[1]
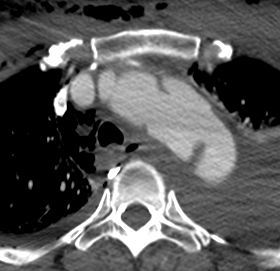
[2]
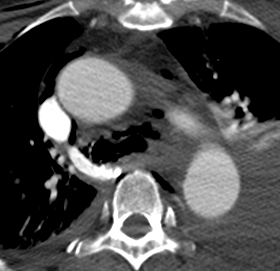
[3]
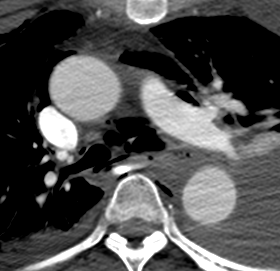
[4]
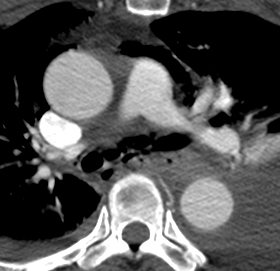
Consecutive axial CT angiography images running from head to feet.
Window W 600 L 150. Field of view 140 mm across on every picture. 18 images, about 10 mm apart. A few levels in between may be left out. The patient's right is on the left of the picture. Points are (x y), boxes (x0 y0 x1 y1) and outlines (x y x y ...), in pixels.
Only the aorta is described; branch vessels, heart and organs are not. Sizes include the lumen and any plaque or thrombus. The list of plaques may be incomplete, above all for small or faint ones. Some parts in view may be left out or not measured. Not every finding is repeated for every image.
Image 1. Aortic arch outline (103 71 117 75 129 71 147 72 157 79 172 78 184 82 199 94 231 134 235 159 227 176 217 183 206 181 196 172 192 161 182 160 153 137 145 126 121 116 101 98 88 98 88 86): dissection, cut lengthwise, about 30 mm wide. True lumen: (134 93). False lumen: (175 136); (180 90).
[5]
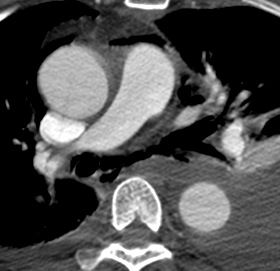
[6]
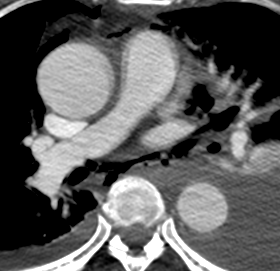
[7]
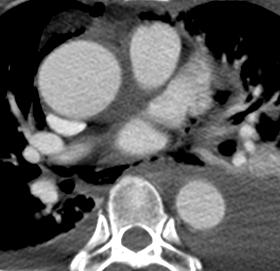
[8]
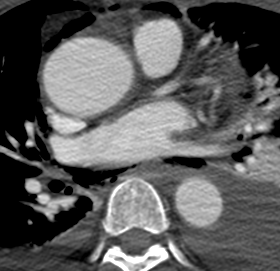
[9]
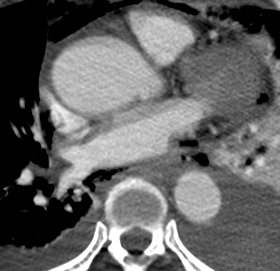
Image 7. Ascending aorta outline (78 40 97 43 108 50 117 60 121 78 114 97 99 112 86 117 67 117 56 113 44 101 39 89 39 71 42 64 55 50 63 44): mildly dilated, 42 x 38 mm. Descending thoracic aorta outline (198 180 209 182 224 201 223 217 218 223 207 228 194 228 183 221 175 205 175 198 180 190 190 181): single lumen, without aneurysm or stenosis, diameter about 24 mm.
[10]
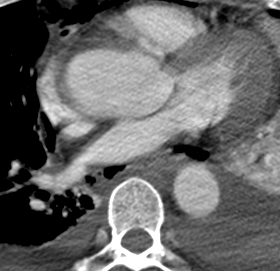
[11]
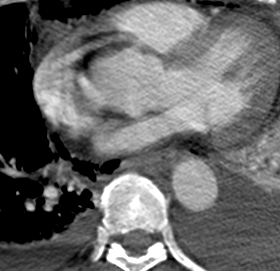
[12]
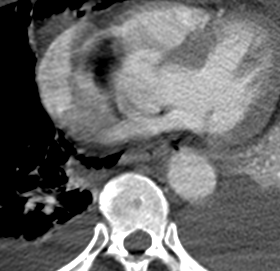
Image 11. Descending thoracic aorta outline (185 158 199 159 212 172 215 179 216 196 212 203 203 209 189 208 175 195 173 175 175 168): no aneurysm, dissection or stenosis, about 21 mm wide, cut at a slant.
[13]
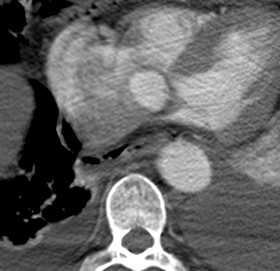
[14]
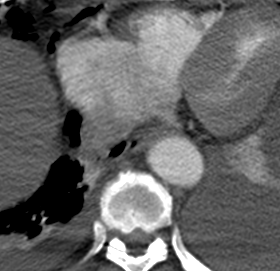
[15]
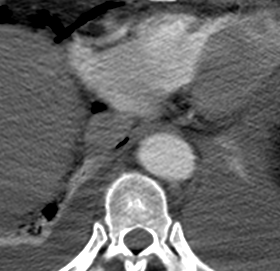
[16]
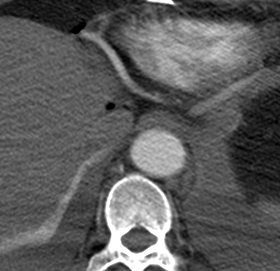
Image 15. Descending thoracic aorta outline (155 134 174 135 189 147 193 155 193 168 185 179 165 179 160 174 150 172 143 165 139 158 139 149 145 139): no aneurysm, dissection or stenosis, about 22 mm wide, cut at a slant.
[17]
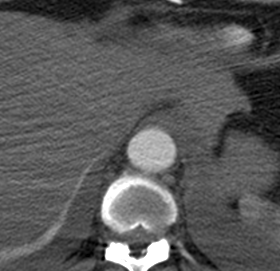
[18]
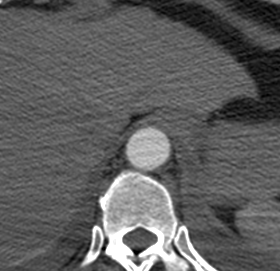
Image 17. Descending thoracic aorta outline (152 127 157 127 172 140 174 157 168 166 156 172 145 172 131 161 129 143 141 131): not aneurysmal, dissected or narrowed, diameter about 23 mm.
IMPRESSION
Dissection of the aortic arch, seen on image 1. Mild dilatation of the ascending aorta, seen on image 7. The ascending aorta is spared: Stanford type B.